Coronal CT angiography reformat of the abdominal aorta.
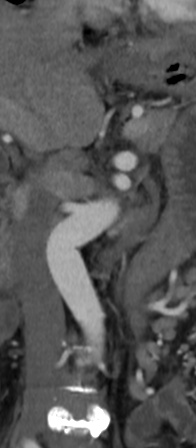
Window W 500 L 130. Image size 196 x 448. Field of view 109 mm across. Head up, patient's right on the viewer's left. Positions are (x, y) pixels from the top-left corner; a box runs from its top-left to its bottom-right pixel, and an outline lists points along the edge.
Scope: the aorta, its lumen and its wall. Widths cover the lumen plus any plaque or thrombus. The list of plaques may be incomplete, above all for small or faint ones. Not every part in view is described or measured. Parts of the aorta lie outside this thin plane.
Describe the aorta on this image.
Abdominal aorta: outline (95, 200) (111, 200) (118, 208) (115, 218) (107, 227) (74, 248) (83, 262) (103, 313) (99, 361) (91, 361) (92, 340) (58, 289) (46, 255) (49, 236) (53, 228) (70, 215) (68, 209) (72, 205) (85, 205)
- finding: not aneurysmal, dissected or narrowed
- size: up to about 18 mm wide on this picture